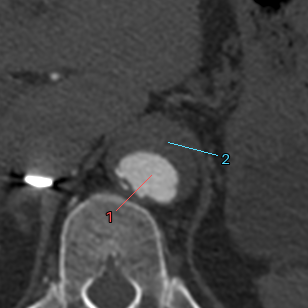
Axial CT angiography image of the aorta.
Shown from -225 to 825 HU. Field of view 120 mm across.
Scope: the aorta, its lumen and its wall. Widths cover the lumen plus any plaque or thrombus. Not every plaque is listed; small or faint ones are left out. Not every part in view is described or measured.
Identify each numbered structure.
1. Patent lumen of the aorta.
2. Wall thickening in the aorta.
Non-enhancing wall thickening of the aorta.